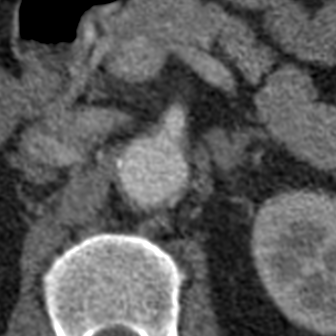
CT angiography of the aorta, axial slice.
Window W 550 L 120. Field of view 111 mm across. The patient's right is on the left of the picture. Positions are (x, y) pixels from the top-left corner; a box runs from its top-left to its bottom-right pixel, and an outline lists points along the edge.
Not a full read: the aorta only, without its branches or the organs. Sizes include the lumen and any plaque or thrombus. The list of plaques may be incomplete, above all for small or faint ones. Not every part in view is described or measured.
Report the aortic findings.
Aorta: (114, 138)-(190, 209)
- finding: no aneurysm, dissection or stenosis
- size: about 24 mm across
- patent lumen: (144, 169), near 200 HU